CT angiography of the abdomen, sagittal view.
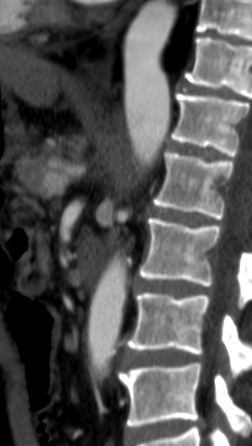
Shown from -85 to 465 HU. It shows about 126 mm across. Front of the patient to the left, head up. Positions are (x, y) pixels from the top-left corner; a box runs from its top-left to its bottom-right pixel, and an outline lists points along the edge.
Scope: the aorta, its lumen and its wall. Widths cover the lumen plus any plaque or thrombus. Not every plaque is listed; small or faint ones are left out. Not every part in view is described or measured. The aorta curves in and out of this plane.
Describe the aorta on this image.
Aorta from the descending thoracic part to the diaphragm outline (149, 0) (174, 0) (177, 7) (174, 10) (176, 12) (172, 14) (166, 39) (157, 58) (159, 69) (165, 77) (169, 101) (166, 131) (153, 156) (149, 160) (144, 160) (140, 158) (135, 149) (128, 127) (125, 52) (129, 31) (140, 15) (135, 12): not aneurysmal, dissected or narrowed, greatest width here about 21 mm.
Abdominal aorta outline (116, 255) (127, 255) (130, 258) (130, 269) (124, 270) (124, 279) (128, 281) (129, 288) (126, 291) (128, 300) (119, 320) (116, 354) (106, 359) (104, 370) (98, 370) (95, 368) (93, 353) (88, 345) (91, 308) (97, 288): single lumen, without aneurysm or stenosis, greatest width here about 16 mm.